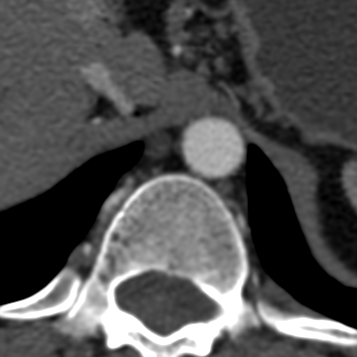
Axial CT angiogram image of the aorta.
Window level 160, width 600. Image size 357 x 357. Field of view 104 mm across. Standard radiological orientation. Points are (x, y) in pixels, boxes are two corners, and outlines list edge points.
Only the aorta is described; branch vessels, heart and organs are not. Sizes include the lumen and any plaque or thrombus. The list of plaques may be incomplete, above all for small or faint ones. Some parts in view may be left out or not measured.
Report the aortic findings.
[{"segment": "aorta", "location": "(184, 120)-(240, 174)", "finding": "normal", "size": "17 x 16 mm"}]